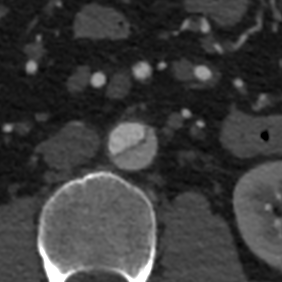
CT angiogram of the abdomen, axial slice.
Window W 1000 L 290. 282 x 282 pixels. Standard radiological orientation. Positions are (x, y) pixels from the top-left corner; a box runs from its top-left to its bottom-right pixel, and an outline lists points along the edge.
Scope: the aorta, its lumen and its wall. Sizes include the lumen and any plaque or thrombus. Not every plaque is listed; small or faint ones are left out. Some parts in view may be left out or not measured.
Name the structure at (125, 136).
True lumen of the abdominal aorta.
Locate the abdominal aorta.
(109, 116)-(154, 168).
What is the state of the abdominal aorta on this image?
Dissection, with two lumens.
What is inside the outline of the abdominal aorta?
True lumen: outline (121, 123) (140, 123) (145, 126) (145, 135) (135, 145) (112, 154) (109, 135), on the right anterior side, about 390 HU. False lumen: outline (149, 137) (154, 142) (154, 154) (150, 160) (138, 168) (121, 166) (119, 159) (128, 160) (128, 152) (139, 151) (148, 143), along the left posterior wall, about 250 HU. Non-calcified wall material: outline (126, 116) (144, 116) (150, 122) (150, 128) (140, 122) (124, 122), along the anterior wall.